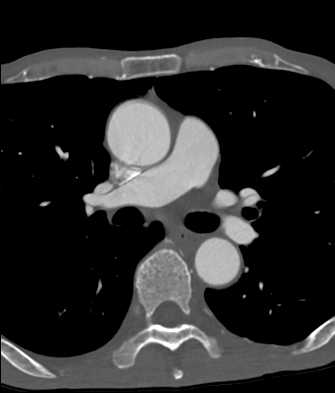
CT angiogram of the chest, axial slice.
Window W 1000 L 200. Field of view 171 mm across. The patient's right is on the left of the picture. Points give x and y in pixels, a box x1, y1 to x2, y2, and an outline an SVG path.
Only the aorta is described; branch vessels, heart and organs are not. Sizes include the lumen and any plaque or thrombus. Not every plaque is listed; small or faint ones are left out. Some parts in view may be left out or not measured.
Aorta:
Proximal ascending aorta x1=107 y1=101 x2=169 y2=165: not aneurysmal, dissected or narrowed, about 33 mm across.
Descending aorta x1=195 y1=238 x2=239 y2=283: not aneurysmal, dissected or narrowed, 24 x 23 mm.
IMPRESSION
No aneurysm, dissection or stenosis here.